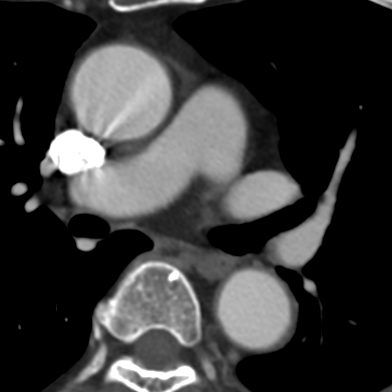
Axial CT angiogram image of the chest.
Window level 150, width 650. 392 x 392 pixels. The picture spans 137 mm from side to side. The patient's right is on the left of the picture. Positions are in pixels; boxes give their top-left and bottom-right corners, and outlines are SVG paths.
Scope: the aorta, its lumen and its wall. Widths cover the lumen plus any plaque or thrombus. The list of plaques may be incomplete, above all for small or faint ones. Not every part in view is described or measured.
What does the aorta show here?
Proximal ascending aorta x1=73 y1=46 x2=168 y2=137: single lumen, without aneurysm or stenosis, 34 x 32 mm. Contrast-filled lumen: about 270 HU.
Descending aorta x1=219 y1=271 x2=287 y2=345: single lumen, without aneurysm or stenosis, diameter about 25 mm.